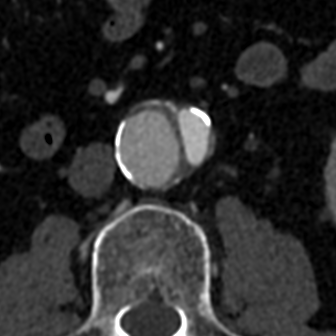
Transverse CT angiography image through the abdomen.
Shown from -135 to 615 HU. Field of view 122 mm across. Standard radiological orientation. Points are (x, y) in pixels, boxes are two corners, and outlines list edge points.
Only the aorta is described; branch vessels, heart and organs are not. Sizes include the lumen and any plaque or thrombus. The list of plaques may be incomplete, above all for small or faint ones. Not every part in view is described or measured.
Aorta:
Abdominal aorta outline (148, 101) (198, 109) (209, 118) (211, 153) (178, 183) (139, 187) (124, 176) (116, 162) (114, 139) (118, 127) (126, 118) (137, 114): dissection, with two lumens, measuring 37 by 30 mm. True lumen: outline (181, 109) (187, 111) (188, 119) (194, 116) (200, 120) (204, 132) (209, 134) (204, 158) (197, 165) (189, 163) (184, 155) (178, 121), on the left side, near 370 HU. False lumen: outline (145, 110) (157, 110) (169, 122) (174, 148) (179, 156) (174, 172) (159, 187) (146, 185) (137, 179) (124, 161) (122, 151) (129, 119), on the right side, near 250 HU. Non-calcified wall material: (169, 116), on the anterior side; (184, 170), on the left posterior side. Wall calcification: (127, 174), along the right wall; (206, 119), along the left anterior wall.
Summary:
Dissection of the abdominal aorta. Aortic wall calcification.